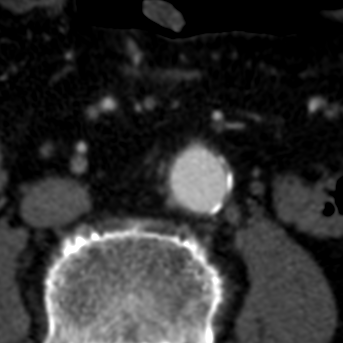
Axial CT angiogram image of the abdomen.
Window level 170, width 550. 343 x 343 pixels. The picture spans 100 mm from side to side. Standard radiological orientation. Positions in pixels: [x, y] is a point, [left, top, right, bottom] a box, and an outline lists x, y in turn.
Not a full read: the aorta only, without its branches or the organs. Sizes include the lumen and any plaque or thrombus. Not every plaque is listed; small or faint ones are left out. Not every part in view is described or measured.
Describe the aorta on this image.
Abdominal aorta: outline [188, 145, 219, 149, 233, 168, 231, 194, 214, 213, 189, 213, 179, 208, 168, 192, 168, 165]
- finding: single lumen, without aneurysm or stenosis
- size: 21 x 19 mm
- patent lumen: outline [193, 147, 222, 159, 228, 188, 222, 201, 216, 201, 209, 211, 193, 210, 174, 198, 172, 168]
- calcified plaque: [216, 208], on the left posterior side; [229, 179], on the left side